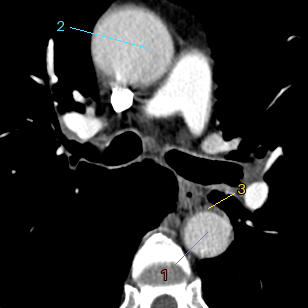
Transverse CT angiogram image through the chest.
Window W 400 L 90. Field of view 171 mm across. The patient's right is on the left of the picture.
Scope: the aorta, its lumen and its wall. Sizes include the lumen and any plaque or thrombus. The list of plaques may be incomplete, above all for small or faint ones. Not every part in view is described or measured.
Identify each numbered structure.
1. Patent lumen of the descending aorta.
2. Patent lumen of the ascending aorta.
3. Non-calcified plaque or thrombus in the descending aorta.
Dilatation of the ascending aorta. Atherosclerosis, with calcified and non-calcified wall material.